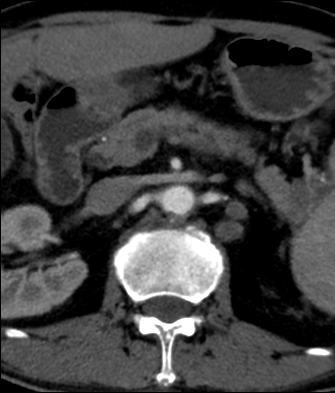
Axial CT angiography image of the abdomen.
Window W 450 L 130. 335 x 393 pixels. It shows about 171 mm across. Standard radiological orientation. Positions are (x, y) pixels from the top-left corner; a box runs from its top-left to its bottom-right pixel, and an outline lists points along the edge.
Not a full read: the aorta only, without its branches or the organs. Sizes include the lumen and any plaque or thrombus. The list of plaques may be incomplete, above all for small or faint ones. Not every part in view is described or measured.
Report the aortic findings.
Abdominal aorta: (164, 186)-(192, 213)
- finding: single lumen, without aneurysm or stenosis
- size: diameter about 15 mm
- patent lumen: about 240 HU